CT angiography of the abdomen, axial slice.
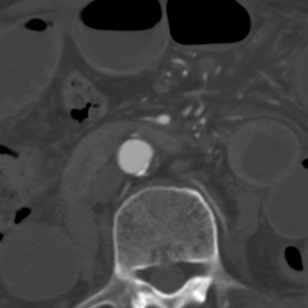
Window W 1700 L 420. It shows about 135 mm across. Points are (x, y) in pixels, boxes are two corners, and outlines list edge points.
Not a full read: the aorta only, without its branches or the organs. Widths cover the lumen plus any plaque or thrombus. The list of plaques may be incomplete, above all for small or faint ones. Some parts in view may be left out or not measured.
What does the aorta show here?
[{"segment": "abdominal aorta", "location": "outline (130, 139) (143, 140) (155, 151) (155, 167) (147, 176) (135, 176) (119, 166) (118, 149)", "finding": "no aneurysm, dissection or stenosis", "size": "about 17 mm across", "lumen": "(134, 155), about 660 HU"}]